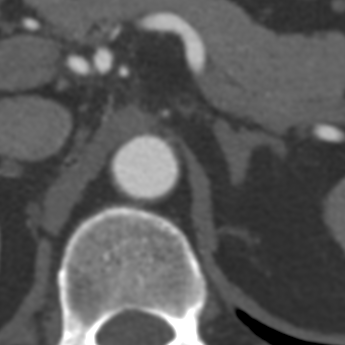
Transverse CT angiography image through the aorta.
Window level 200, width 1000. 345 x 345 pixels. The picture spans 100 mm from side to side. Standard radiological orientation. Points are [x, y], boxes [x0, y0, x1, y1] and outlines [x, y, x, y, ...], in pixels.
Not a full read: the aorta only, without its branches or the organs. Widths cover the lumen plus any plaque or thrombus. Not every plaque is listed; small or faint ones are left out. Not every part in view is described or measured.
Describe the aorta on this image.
Aorta outline [140, 135, 163, 139, 178, 163, 173, 186, 154, 198, 135, 198, 114, 179, 114, 156, 126, 142]: unremarkable, diameter about 19 mm.